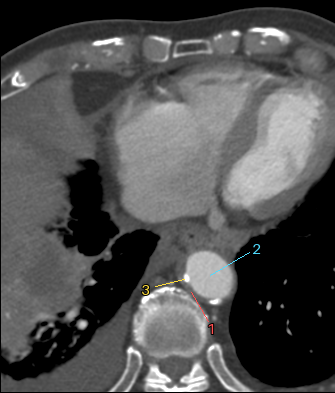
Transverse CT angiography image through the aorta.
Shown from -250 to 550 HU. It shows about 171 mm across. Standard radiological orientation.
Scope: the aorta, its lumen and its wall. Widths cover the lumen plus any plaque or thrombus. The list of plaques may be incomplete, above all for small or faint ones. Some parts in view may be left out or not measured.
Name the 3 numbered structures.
1. Non-calcified plaque or thrombus in the aorta.
2. Lumen of the aorta.
3. Calcified plaque in the aorta.
No aneurysm, dissection or stenosis here. Atherosclerosis, with calcified and non-calcified wall material.